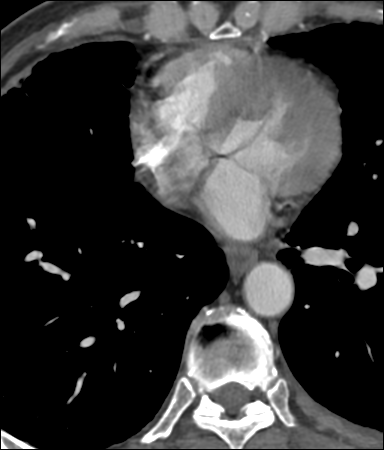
Transverse CT angiogram image through the chest.
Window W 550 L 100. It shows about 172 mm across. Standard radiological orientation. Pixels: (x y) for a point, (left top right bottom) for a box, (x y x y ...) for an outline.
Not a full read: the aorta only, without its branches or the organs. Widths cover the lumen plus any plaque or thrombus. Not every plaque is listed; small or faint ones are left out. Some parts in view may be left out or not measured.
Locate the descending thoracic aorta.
(246 263 291 315).
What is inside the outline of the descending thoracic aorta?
Patent lumen: about 220 HU.
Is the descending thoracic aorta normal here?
Not aneurysmal, dissected or narrowed.
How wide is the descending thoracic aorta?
24 x 20 mm.